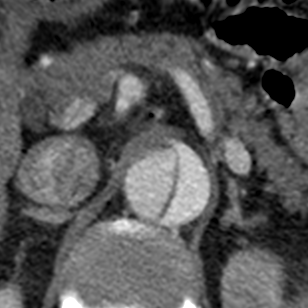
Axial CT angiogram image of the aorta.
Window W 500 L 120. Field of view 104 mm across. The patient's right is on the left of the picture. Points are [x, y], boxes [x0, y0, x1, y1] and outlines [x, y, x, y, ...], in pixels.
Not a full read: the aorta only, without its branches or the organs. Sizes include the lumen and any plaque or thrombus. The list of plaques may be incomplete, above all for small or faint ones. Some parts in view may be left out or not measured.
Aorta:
Aorta outline [152, 141, 185, 145, 206, 170, 206, 203, 189, 220, 162, 224, 140, 214, 127, 197, 129, 160, 142, 145]: dissected, with a true and a false lumen, about 28 mm across. True lumen: outline [169, 150, 176, 154, 170, 173, 172, 184, 166, 199, 160, 203, 160, 211, 151, 210, 150, 216, 144, 216, 127, 197, 129, 169, 137, 161], along the right wall. False lumen: [192, 191], along the left wall, near 250 HU. Non-calcified plaque or thrombus: outline [152, 141, 169, 143, 170, 148, 130, 164, 131, 156], along the right anterior wall, near 90 HU.
IMPRESSION
Dissection of the aorta.